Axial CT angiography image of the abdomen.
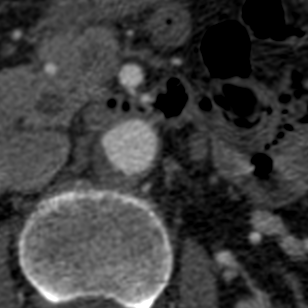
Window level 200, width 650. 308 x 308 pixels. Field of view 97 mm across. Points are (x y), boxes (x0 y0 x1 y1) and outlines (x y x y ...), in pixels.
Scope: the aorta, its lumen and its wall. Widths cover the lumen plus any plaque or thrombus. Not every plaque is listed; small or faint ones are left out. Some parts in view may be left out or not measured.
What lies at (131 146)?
Patent lumen of the abdominal aorta.
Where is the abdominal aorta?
(99 116 164 180).
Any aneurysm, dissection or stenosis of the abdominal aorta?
Not aneurysmal, dissected or narrowed.
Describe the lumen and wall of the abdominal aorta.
Patent lumen: outline (127 120 148 122 156 136 153 159 144 170 132 174 115 170 102 144 102 137 108 131), near 270 HU. Non-calcified plaque or thrombus: (158 159), along the left posterior wall, about 30 HU.
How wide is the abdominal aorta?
Measuring 21 by 20 mm.